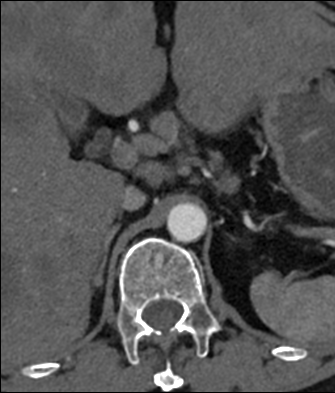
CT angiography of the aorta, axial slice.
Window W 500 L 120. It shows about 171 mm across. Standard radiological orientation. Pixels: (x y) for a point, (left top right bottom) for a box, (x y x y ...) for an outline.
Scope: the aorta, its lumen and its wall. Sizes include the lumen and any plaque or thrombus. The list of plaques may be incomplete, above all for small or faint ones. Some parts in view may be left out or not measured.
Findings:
Aorta (169 206 205 239): single lumen, without aneurysm or stenosis, diameter about 18 mm.
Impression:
No aneurysm, dissection or stenosis here.